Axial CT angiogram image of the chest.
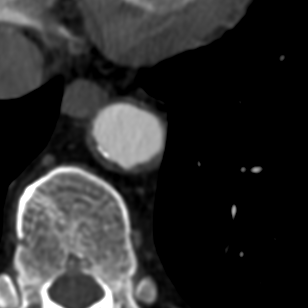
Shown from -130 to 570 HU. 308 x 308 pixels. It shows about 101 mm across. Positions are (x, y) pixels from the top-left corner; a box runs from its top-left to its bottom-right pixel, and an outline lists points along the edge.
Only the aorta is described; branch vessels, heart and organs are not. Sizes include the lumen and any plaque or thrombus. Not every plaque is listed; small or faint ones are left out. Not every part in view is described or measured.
Aorta:
Descending thoracic aorta (84, 99)-(165, 173): not aneurysmal, dissected or narrowed, diameter about 26 mm. Lumen: outline (115, 103) (134, 105) (157, 118) (163, 130) (163, 142) (153, 157) (123, 167) (113, 160) (105, 147) (97, 144) (92, 136) (92, 122) (101, 109). Non-calcified wall material: (90, 143), along the right posterior wall; (152, 163), on the left posterior side.
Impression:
No aneurysm, dissection or stenosis here. Atherosclerosis, with non-calcified plaque or thrombus.